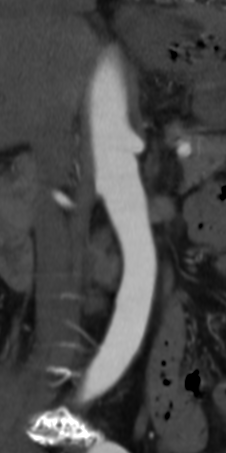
CT angiography of the abdomen, coronal view.
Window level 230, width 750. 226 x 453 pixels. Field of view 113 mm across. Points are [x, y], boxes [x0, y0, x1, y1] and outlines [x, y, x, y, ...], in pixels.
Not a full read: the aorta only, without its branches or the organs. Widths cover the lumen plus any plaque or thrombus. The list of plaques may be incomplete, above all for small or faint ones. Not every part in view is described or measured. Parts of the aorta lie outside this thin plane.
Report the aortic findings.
[{"segment": "aorta from the diaphragm to the abdominal part", "location": "outline [102, 64, 111, 64, 117, 71, 127, 125, 143, 145, 134, 158, 155, 270, 136, 351, 113, 383, 83, 398, 84, 390, 76, 387, 81, 385, 89, 359, 100, 352, 108, 335, 125, 270, 120, 236, 96, 186, 91, 92]", "finding": "not aneurysmal, dissected or narrowed", "size": "only partly in this plane"}]